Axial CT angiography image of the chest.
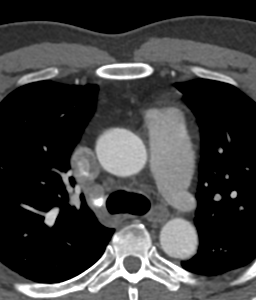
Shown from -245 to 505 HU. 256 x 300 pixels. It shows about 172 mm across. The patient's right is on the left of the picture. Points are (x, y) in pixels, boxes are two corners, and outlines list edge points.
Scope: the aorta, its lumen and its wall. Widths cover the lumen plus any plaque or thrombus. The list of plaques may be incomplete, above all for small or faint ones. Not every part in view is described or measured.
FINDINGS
Ascending aorta (96, 129)-(146, 175): not aneurysmal, dissected or narrowed, about 32 mm across.
Descending thoracic aorta (160, 219)-(196, 257): normal, about 25 mm across.
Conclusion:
No aneurysm, dissection or stenosis here.